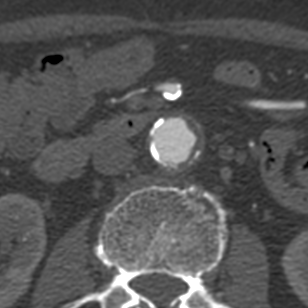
Transverse CT angiogram image through the abdomen.
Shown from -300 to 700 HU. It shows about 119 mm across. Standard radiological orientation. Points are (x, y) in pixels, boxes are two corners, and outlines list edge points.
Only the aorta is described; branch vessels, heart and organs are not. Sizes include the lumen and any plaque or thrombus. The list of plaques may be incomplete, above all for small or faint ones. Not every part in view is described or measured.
Findings:
Abdominal aorta outline (177, 115) (192, 115) (202, 123) (206, 133) (206, 151) (197, 162) (183, 171) (165, 173) (154, 163) (149, 151) (149, 131) (158, 118): wall thickened by plaque or thrombus, with at most mild narrowing of the lumen, about 23 mm across. Lumen: outline (178, 116) (185, 120) (193, 132) (195, 143) (188, 157) (175, 168) (169, 169) (156, 148) (154, 138) (167, 123) (167, 118), 55% of the cross-section. Non-calcified plaque or thrombus: (183, 166), on the posterior side; outline (184, 115) (195, 116) (204, 127) (204, 153) (193, 149) (196, 136) (187, 125), along the left anterior wall. Wall calcification: (154, 152), on the right side.
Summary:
Wall thickening (plaque or thrombus) of the abdominal aorta. Calcified plaque.